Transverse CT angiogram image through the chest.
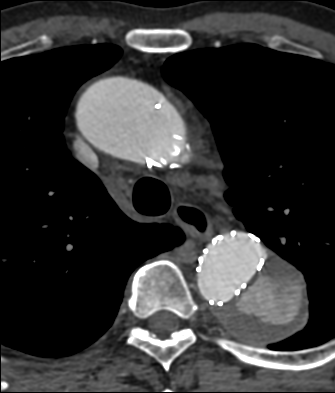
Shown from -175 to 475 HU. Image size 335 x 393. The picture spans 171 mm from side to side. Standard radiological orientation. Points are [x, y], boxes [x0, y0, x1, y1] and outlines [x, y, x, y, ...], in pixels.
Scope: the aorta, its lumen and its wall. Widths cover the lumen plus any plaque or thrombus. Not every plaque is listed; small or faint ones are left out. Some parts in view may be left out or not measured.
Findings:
Ascending aorta [76, 77, 189, 165]: wider than usual, short axis about 40 mm (oblique cut). Lumen: near 250 HU.
Descending thoracic aorta [198, 233, 308, 341]: aneurysm with dissection, 64 x 46 mm. True lumen: outline [227, 233, 231, 240, 245, 233, 248, 242, 261, 245, 266, 257, 254, 259, 254, 273, 246, 282, 238, 281, 240, 288, 235, 287, 224, 302, 203, 294, 198, 275, 207, 261, 203, 256, 212, 253, 207, 245, 226, 241], on the right anterior side. False lumen: outline [260, 277, 264, 279, 265, 288, 272, 288, 275, 300, 282, 300, 285, 295, 295, 300, 296, 314, 291, 320, 273, 323, 265, 319, 266, 315, 247, 313, 237, 305, 242, 294], on the left posterior side, near 180 HU. Non-calcified plaque or thrombus: [285, 282], on the left side, about 60 HU. A stent is in place; its struts show as bright spots around the lumen.
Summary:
Mild dilatation of the ascending aorta. Aneurysm with dissection of the descending thoracic aorta. The ascending aorta is spared here and on the rest of the scan: Stanford type B.